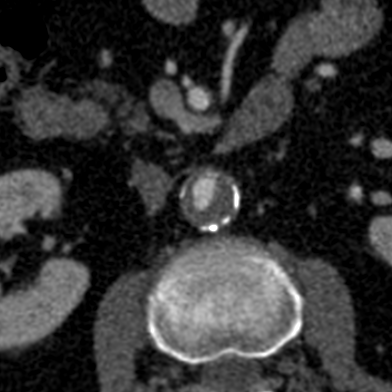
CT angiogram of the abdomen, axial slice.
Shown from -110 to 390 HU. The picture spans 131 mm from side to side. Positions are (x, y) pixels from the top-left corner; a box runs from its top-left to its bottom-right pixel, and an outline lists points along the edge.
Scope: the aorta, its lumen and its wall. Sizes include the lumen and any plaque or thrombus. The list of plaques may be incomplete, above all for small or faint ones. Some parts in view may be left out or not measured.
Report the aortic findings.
Abdominal aorta (181, 170)-(238, 231): stenosis, 20 x 18 mm. Contrast-filled lumen: (203, 191), on the right anterior side, taking 20% of the vessel's area, near 220 HU. Non-calcified wall material: outline (194, 174) (199, 178) (192, 187) (192, 195) (194, 205) (199, 208) (209, 203) (219, 175) (228, 181) (230, 210) (215, 221) (197, 221) (183, 207) (187, 201) (185, 183). Calcified plaque: (213, 227), along the left posterior wall.